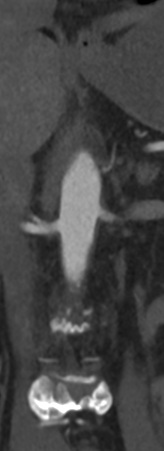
CT angiogram of the abdomen, coronal view.
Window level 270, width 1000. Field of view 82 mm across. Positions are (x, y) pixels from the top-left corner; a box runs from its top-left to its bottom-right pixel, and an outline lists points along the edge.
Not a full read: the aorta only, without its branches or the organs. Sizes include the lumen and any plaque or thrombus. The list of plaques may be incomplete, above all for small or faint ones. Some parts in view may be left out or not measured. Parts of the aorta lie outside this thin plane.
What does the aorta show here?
Abdominal aorta outline (78, 152) (87, 152) (93, 159) (103, 207) (99, 208) (97, 218) (102, 223) (94, 231) (98, 233) (94, 238) (94, 250) (86, 255) (81, 281) (74, 282) (67, 279) (64, 269) (62, 238) (55, 217) (60, 214) (64, 175): single lumen, without aneurysm or stenosis, up to about 20 mm wide on this picture. Non-calcified plaque or thrombus: (92, 248).